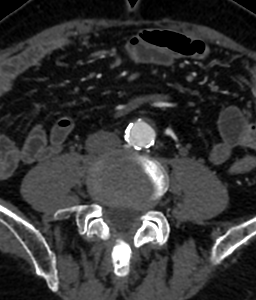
CT angiogram of the abdomen, axial slice.
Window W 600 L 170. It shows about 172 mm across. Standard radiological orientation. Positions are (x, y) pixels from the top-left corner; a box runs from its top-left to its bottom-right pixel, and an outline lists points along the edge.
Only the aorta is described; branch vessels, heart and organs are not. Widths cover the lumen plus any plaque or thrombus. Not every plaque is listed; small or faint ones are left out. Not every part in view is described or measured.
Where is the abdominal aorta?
(125, 119)-(155, 150).
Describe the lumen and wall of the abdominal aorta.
Contrast-filled lumen: outline (142, 121) (147, 123) (154, 130) (155, 137) (151, 138) (143, 148) (137, 145) (130, 147) (128, 143) (130, 142) (129, 136) (132, 125), about 300 HU. Calcified plaque: (130, 125), on the right side; (136, 147), on the posterior side; (152, 142), on the left posterior side.
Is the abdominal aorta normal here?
Single lumen, without aneurysm or stenosis.
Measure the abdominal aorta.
About 21 mm across.